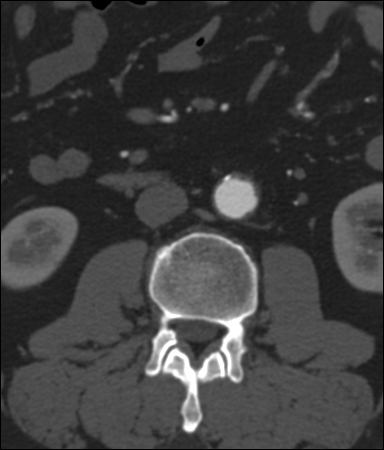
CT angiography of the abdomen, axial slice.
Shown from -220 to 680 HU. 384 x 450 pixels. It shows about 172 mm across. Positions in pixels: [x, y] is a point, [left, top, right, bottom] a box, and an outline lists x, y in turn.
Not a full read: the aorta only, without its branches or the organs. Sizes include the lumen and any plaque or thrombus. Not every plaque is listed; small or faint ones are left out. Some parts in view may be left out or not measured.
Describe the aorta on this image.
Abdominal aorta outline [228, 171, 247, 173, 260, 189, 260, 201, 257, 206, 247, 216, 239, 219, 226, 219, 220, 216, 210, 203, 210, 191]: single lumen, without aneurysm or stenosis, diameter about 22 mm. Lumen: [234, 198], about 400 HU. Non-calcified plaque or thrombus: outline [229, 171, 247, 173, 253, 182, 231, 177], along the anterior wall, near 40 HU.